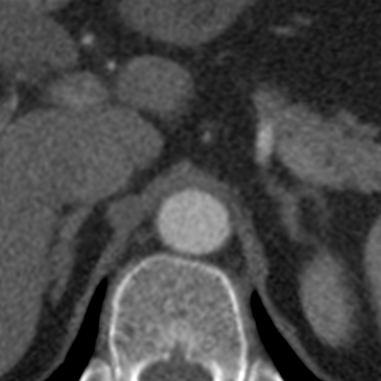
CT angiography of the aorta, axial slice.
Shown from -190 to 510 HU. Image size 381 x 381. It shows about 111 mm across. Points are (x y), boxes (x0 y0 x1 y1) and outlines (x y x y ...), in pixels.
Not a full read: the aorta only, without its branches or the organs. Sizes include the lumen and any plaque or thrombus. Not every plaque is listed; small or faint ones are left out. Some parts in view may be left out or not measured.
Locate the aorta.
(160 190 226 253).
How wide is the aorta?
Measuring 20 by 18 mm.
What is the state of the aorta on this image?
Unremarkable.
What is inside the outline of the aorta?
Lumen: near 240 HU.